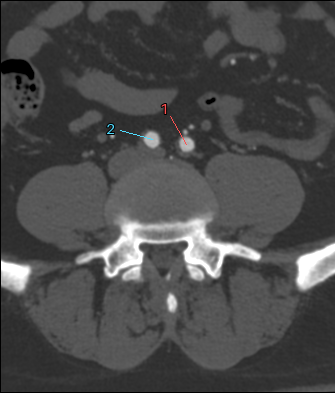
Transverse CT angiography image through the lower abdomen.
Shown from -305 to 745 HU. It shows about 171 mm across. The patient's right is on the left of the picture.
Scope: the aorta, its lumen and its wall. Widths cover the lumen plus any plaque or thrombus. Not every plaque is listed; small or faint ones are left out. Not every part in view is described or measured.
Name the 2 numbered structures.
1. Lumen of the left iliac artery.
2. Lumen of the right iliac artery.
No aneurysm, dissection or stenosis here.